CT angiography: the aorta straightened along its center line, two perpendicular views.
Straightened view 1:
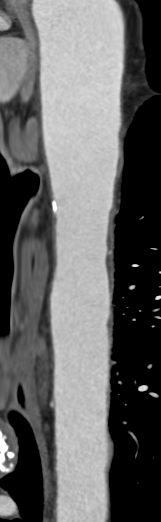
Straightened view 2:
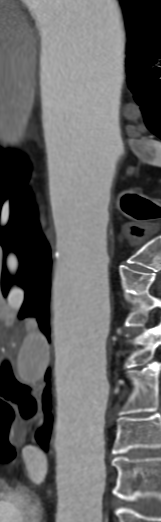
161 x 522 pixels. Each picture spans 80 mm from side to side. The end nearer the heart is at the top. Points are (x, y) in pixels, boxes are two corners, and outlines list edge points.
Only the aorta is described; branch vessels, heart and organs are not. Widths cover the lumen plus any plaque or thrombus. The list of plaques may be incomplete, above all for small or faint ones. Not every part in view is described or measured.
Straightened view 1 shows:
Aorta from the ascending part to the descending thoracic part: outline (44, 0) (113, 0) (123, 26) (118, 155) (103, 259) (110, 322) (104, 387) (104, 437) (110, 445) (103, 475) (103, 521) (57, 520) (56, 365) (51, 312) (58, 260) (57, 217) (51, 208) (55, 196) (43, 131) (41, 39) (33, 13)
- finding: wider than usual in the ascending part
- size: greatest width here about 40 mm
- calcified plaque: (54, 206)
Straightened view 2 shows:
Aorta from the ascending part to the descending thoracic part: outline (23, 0) (114, 0) (123, 33) (117, 110) (122, 150) (110, 181) (105, 225) (109, 320) (104, 375) (110, 402) (103, 414) (100, 509) (106, 511) (108, 521) (57, 521) (54, 283) (58, 237) (43, 120) (42, 36)
- finding: mildly dilated in the ascending part
- size: up to about 40 mm wide on this picture
- non-calcified plaque or thrombus: (103, 514)
- calcified plaque: (57, 254)
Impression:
Mild dilatation of the ascending aorta. Atherosclerosis, with calcified plaque and non-calcified plaque or thrombus.